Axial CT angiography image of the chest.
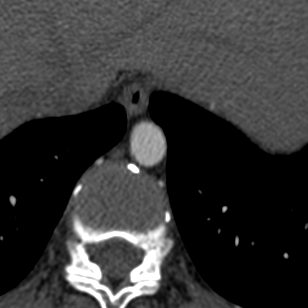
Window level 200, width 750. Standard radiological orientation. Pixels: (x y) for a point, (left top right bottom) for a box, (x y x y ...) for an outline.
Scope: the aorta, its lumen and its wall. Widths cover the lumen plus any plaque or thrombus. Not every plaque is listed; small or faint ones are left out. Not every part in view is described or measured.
Aorta:
Descending aorta (132 123 165 164): not aneurysmal, dissected or narrowed. Contrast-filled lumen: about 290 HU.
Impression:
No aneurysm, dissection or stenosis here.